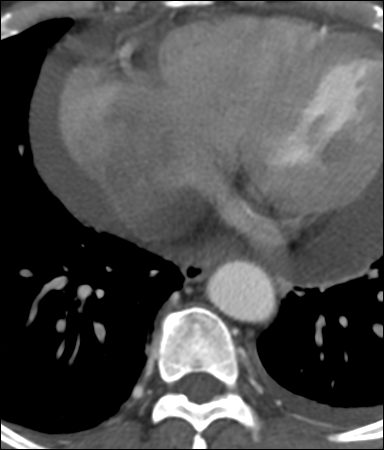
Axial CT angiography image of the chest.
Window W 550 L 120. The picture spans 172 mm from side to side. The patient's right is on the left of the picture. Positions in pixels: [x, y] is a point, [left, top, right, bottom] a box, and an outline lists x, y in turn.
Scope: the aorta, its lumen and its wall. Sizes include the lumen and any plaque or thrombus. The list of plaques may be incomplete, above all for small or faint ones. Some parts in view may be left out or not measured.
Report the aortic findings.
[{"segment": "descending aorta", "location": "outline [228, 263, 252, 264, 270, 280, 273, 307, 265, 318, 235, 318, 212, 301, 209, 296, 210, 279]", "finding": "not aneurysmal, dissected or narrowed", "size": "short axis about 25 mm (oblique cut)", "contrast-filled lumen": "about 230 HU"}]